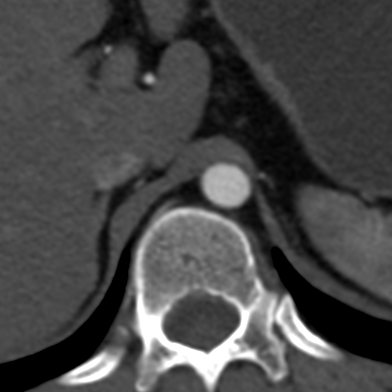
CT angiography of the aorta, axial slice.
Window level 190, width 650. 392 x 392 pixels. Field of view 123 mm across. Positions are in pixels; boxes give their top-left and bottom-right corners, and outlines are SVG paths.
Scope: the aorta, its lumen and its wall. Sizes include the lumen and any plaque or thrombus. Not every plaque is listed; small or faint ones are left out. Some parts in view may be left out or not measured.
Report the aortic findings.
[{"segment": "aorta", "location": "x1=203 y1=165 x2=247 y2=205", "finding": "normal", "size": "diameter about 14 mm"}]